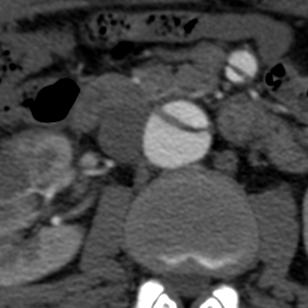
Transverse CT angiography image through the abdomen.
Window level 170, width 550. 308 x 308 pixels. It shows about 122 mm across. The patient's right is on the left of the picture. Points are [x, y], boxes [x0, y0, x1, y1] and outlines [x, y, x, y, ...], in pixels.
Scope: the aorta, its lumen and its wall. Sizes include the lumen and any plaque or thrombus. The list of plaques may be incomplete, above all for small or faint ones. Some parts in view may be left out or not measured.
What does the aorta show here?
Abdominal aorta outline [173, 102, 191, 104, 205, 116, 208, 144, 205, 152, 196, 159, 176, 166, 161, 166, 145, 153, 145, 130, 150, 119]: dissected, with a true and a false lumen, about 26 mm across. True lumen: outline [173, 102, 186, 102, 195, 106, 205, 116, 205, 126, 189, 125, 167, 113, 164, 107], along the left anterior wall, about 280 HU. False lumen: [179, 146], along the posterior wall, about 260 HU.